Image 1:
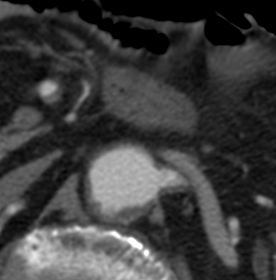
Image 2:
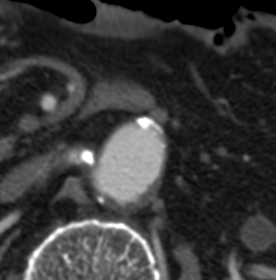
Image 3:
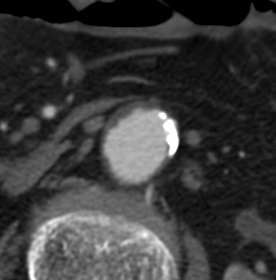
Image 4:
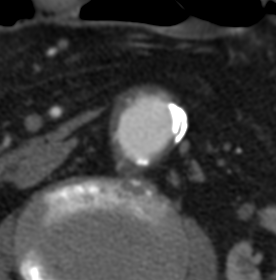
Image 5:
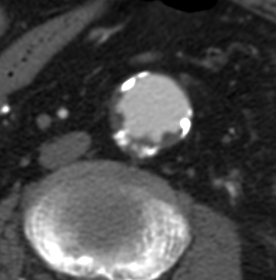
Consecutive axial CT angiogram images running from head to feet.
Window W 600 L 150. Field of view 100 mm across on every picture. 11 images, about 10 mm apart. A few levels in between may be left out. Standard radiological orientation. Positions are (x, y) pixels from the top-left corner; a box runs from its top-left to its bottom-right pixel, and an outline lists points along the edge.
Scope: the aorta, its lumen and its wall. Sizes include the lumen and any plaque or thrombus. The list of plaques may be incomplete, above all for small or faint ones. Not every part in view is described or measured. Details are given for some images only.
Image 5. Abdominal aorta outline (137, 73) (169, 78) (180, 89) (191, 110) (189, 131) (148, 157) (136, 157) (122, 147) (113, 138) (111, 123) (111, 104) (115, 95) (120, 86): aneurysmal, about 30 mm across. Contrast-filled lumen: (153, 106). Non-calcified plaque or thrombus: (117, 120), on the right side; (168, 138), on the left posterior side. Wall calcification: (121, 134), along the right posterior wall; (128, 84), on the right anterior side; (185, 123), along the left wall.
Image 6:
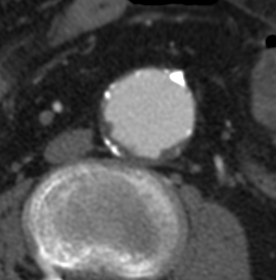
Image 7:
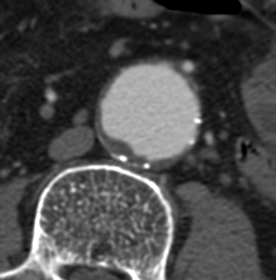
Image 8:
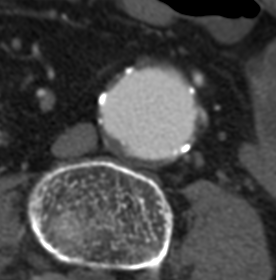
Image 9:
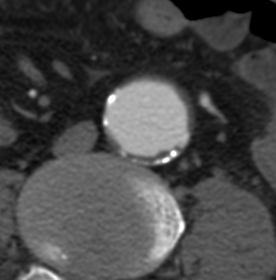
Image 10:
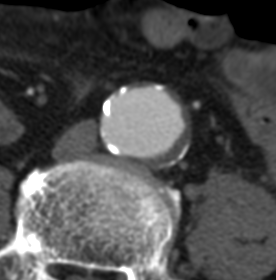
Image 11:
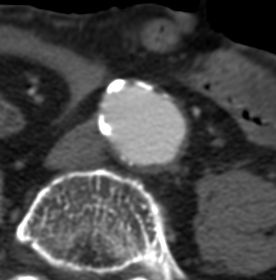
Image 6. Abdominal aorta outline (144, 69) (178, 69) (191, 91) (191, 132) (178, 151) (164, 158) (115, 155) (102, 138) (100, 113) (107, 86): aneurysmal dilatation, diameter about 35 mm. Contrast-filled lumen: (150, 114). Non-calcified plaque or thrombus: (121, 148), on the right posterior side; (166, 152), on the left posterior side. Wall calcification: (107, 94), on the right anterior side; (114, 149), on the right posterior side; (177, 78), on the left anterior side.
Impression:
Aneurysm of the abdominal aorta, seen from images 5 to 11, widest on image 8 (short axis about 37 mm). Calcified plaque and non-calcified plaque or thrombus.